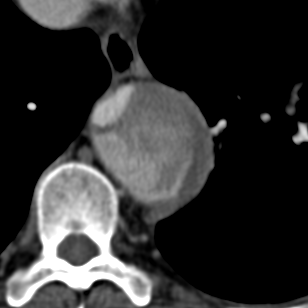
Transverse CT angiography image through the chest.
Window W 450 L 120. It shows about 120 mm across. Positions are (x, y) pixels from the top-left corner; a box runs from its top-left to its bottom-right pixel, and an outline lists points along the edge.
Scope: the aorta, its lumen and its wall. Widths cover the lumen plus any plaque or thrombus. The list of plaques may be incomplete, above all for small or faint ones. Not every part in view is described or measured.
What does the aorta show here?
Descending thoracic aorta: (91, 81)-(211, 200)
- finding: dissection
- size: short axis about 42 mm (oblique cut)
- true lumen: outline (128, 84) (135, 86) (135, 92) (130, 95) (129, 108) (121, 114) (122, 117) (116, 123) (104, 126) (93, 124) (91, 116) (97, 103), on the right anterior side; outline (141, 112) (147, 113) (145, 124) (149, 125) (149, 129) (143, 133) (140, 130) (137, 136) (129, 136) (129, 129) (141, 124), on the right anterior side
- false lumen: (136, 168), along the right posterior wall, about 140 HU
- non-calcified plaque or thrombus: outline (134, 81) (157, 82) (185, 98) (206, 124) (209, 167) (181, 197) (177, 191) (191, 162) (176, 139) (188, 134) (183, 126) (178, 130) (159, 118) (149, 122) (141, 111) (140, 122) (130, 128) (126, 121) (122, 131) (93, 131) (94, 125) (116, 124) (131, 112), along the left anterior wall, near 60 HU